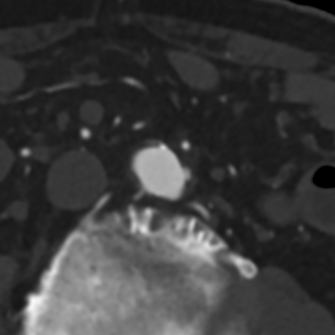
Axial CT angiogram image of the abdomen.
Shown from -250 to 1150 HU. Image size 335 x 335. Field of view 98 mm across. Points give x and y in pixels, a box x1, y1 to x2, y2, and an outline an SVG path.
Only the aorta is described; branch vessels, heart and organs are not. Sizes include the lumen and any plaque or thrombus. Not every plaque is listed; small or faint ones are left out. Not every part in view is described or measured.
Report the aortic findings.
Abdominal aorta outline M152 139H161L187 170V181L177 198L145 196L137 188L133 158Z: no aneurysm, dissection or stenosis, measuring 18 by 15 mm.